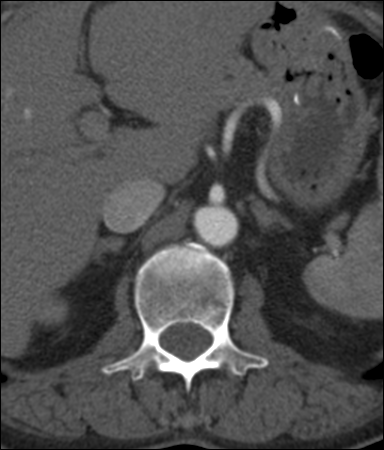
Transverse CT angiography image through the aorta.
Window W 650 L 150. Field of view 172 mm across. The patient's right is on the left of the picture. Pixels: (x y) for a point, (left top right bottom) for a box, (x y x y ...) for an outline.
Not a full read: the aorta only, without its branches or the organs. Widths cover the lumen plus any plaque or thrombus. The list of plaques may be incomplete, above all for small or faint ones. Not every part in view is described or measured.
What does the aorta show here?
Aorta (195 201 236 245): no aneurysm, dissection or stenosis, measuring 20 by 18 mm.